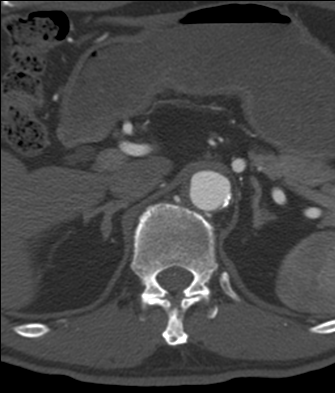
CT angiogram of the aorta, axial slice.
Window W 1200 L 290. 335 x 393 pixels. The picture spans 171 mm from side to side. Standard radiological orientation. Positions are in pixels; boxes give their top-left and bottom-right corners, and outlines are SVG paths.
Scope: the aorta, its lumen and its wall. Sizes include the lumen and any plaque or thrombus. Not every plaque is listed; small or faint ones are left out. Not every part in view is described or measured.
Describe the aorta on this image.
Aorta x1=190 y1=172 x2=231 y2=210: not aneurysmal, dissected or narrowed, 23 x 20 mm. Contrast-filled lumen: about 490 HU. Calcified plaque: (x=226, y=203), along the left posterior wall.